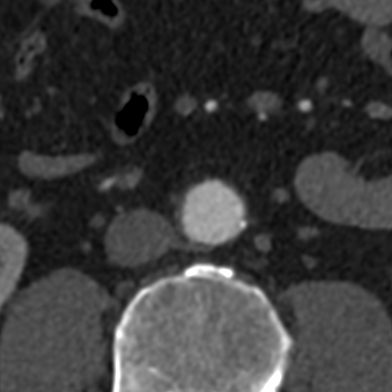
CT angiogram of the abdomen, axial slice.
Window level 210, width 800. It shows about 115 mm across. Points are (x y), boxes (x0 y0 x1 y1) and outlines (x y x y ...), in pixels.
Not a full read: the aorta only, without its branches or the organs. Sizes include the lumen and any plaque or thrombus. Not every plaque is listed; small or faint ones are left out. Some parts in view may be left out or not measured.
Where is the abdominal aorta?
(184 182 245 240).
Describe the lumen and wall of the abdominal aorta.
Contrast-filled lumen: about 320 HU.
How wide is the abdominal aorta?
18 x 17 mm.
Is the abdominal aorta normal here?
Not aneurysmal, dissected or narrowed.